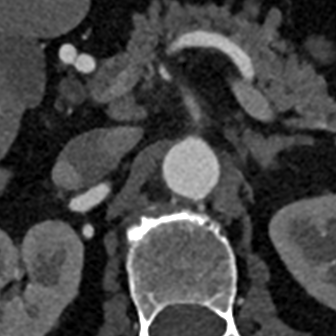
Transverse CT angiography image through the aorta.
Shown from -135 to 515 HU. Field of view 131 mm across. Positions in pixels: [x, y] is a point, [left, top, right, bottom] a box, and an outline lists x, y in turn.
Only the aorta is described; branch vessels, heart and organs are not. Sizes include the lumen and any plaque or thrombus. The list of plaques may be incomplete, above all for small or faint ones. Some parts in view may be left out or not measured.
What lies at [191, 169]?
Patent lumen of the aorta.
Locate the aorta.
Outline [185, 140, 200, 140, 217, 162, 217, 180, 201, 197, 180, 194, 168, 185, 164, 176, 166, 156, 175, 145].
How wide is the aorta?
Measuring 23 by 21 mm.
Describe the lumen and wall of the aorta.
Patent lumen: about 300 HU.
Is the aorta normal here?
No aneurysm, dissection or stenosis.